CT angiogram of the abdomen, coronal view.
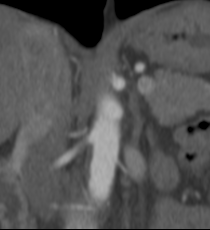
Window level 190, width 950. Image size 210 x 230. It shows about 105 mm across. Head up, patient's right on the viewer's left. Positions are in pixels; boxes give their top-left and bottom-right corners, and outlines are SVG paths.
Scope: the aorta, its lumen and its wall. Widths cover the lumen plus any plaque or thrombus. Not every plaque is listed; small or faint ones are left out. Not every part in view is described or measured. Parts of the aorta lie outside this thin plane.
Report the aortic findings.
Abdominal aorta outline M103 98H113L116 101L120 116L117 120V154L109 191L106 195L107 202H97L92 196L85 172L87 150L94 148L91 142V130L99 116L100 103Z: not aneurysmal, dissected or narrowed, greatest width here about 14 mm. Non-calcified wall material: outline M89 150L93 151V156L90 161V177L87 179L85 175L86 155Z, near 50 HU.